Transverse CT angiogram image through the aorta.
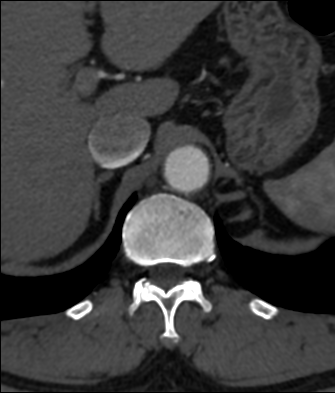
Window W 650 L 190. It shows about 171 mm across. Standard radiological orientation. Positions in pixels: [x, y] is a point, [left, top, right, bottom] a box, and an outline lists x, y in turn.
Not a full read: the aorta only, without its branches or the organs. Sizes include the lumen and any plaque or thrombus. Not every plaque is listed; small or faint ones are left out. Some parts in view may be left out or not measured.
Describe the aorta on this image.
[{"segment": "aorta", "location": "[165, 145, 211, 190]", "finding": "single lumen, without aneurysm or stenosis", "size": "diameter about 24 mm"}]